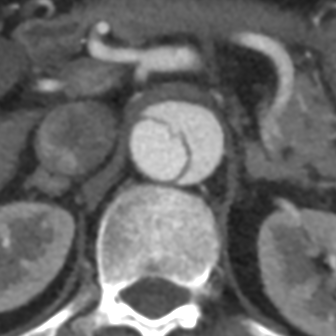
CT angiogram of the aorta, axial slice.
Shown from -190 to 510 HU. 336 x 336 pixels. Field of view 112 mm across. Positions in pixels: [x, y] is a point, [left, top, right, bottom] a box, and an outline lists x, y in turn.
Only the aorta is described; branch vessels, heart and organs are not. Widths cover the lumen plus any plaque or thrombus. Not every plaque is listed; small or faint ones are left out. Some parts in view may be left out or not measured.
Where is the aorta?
Outline [167, 102, 202, 108, 218, 122, 222, 153, 214, 167, 198, 181, 178, 183, 172, 179, 156, 179, 133, 158, 133, 128, 147, 108].
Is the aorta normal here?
Dissection.
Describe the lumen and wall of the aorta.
True lumen: [159, 139], on the right side, near 360 HU. False lumen: [202, 133], along the left wall, near 330 HU.
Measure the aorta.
31 x 27 mm.